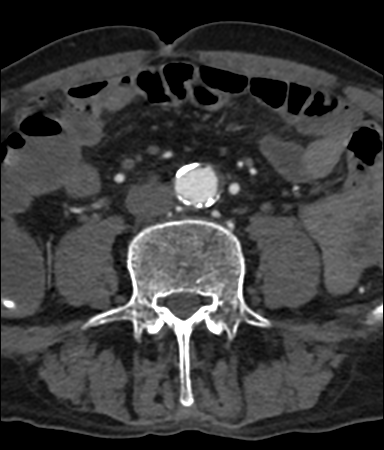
CT angiogram of the abdomen, axial slice.
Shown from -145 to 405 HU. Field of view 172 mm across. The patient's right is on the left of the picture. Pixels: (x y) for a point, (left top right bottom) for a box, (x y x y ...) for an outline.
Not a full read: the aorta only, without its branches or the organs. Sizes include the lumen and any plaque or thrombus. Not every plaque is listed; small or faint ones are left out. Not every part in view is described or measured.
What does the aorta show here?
Abdominal aorta outline (187 164 200 164 213 172 218 197 209 206 195 207 179 199 176 190 177 171): single lumen, without aneurysm or stenosis, diameter about 20 mm. Contrast-filled lumen: (198 185), about 290 HU. Calcified plaque: (184 169), along the right anterior wall; (186 202), along the right posterior wall; (199 205), along the posterior wall; (209 203), along the left posterior wall.